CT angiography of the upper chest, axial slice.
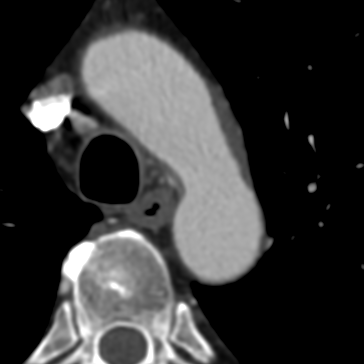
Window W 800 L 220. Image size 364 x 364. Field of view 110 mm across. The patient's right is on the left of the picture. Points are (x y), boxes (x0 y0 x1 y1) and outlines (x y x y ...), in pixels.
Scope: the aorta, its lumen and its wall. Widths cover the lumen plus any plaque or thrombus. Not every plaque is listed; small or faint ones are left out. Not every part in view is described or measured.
FINDINGS
Aortic arch outline (107 24 123 24 166 42 228 104 241 139 247 183 261 221 259 249 242 273 230 279 209 281 198 277 182 261 173 239 173 215 184 193 180 179 87 93 83 57 94 33): not aneurysmal, dissected or narrowed, cut lengthwise, about 28 mm wide. Non-calcified plaque or thrombus: outline (108 24 123 24 125 28 96 39 94 33); outline (211 85 223 95 236 124 247 166 245 176 240 173 215 113 208 88).
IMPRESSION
No aneurysm, dissection or stenosis here. Atherosclerosis, with non-calcified plaque or thrombus.